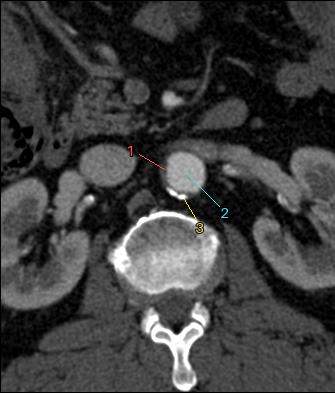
Transverse CT angiogram image through the abdomen.
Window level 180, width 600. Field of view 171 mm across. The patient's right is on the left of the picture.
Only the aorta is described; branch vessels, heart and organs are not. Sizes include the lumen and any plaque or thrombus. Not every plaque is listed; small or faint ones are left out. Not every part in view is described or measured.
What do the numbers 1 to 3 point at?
1. Non-calcified wall material in the abdominal aorta.
2. Lumen of the abdominal aorta.
3. Wall calcification in the abdominal aorta.
No aneurysm, dissection or stenosis here. Calcified and non-calcified wall material.